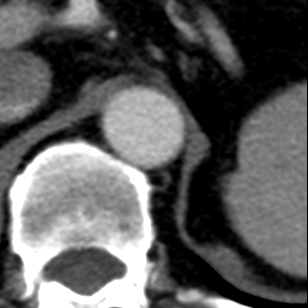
Axial CT angiography image of the aorta.
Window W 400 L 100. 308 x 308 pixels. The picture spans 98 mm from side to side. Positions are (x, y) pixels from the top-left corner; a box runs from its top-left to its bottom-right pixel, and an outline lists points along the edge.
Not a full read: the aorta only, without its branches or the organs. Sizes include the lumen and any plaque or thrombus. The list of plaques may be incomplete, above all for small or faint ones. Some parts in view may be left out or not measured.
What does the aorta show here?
Aorta (104, 90)-(181, 163): single lumen, without aneurysm or stenosis, diameter about 24 mm. Patent lumen: near 180 HU.